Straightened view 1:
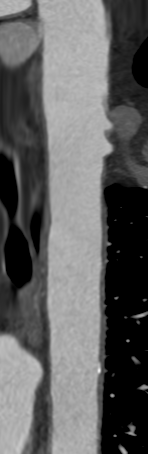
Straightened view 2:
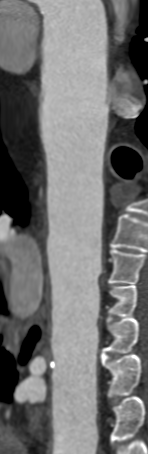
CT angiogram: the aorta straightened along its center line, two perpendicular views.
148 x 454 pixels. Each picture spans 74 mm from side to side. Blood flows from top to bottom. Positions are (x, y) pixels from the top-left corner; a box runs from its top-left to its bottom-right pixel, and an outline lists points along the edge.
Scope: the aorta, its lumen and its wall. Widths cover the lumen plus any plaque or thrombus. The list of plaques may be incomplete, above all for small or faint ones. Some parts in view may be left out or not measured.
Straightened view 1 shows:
Aorta from the ascending part to the descending thoracic part outline (37, 0) (101, 0) (107, 23) (105, 115) (112, 125) (104, 133) (108, 148) (100, 174) (101, 372) (96, 387) (96, 453) (51, 451) (47, 280) (52, 221) (38, 9) (44, 6): single lumen, without aneurysm or stenosis, up to about 33 mm wide on this picture.
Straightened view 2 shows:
Aorta from the ascending part to the descending thoracic part outline (28, 0) (100, 0) (105, 15) (109, 109) (101, 176) (103, 206) (101, 268) (97, 277) (95, 453) (52, 453) (53, 371) (47, 362) (53, 357) (52, 285) (47, 257) (48, 174) (39, 114) (44, 17) (38, 11) (39, 7): single lumen, without aneurysm or stenosis, up to about 34 mm wide on this picture. Wall calcification: (52, 364).
Conclusion:
No aneurysm, dissection or stenosis here. Atherosclerosis, with calcified plaque.